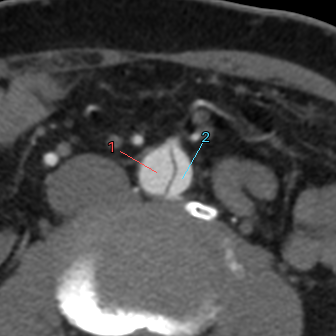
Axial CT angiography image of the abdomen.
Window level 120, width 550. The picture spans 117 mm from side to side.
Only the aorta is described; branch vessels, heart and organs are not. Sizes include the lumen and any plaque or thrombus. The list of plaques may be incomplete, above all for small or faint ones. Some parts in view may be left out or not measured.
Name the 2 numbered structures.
1. True lumen of the abdominal aorta.
2. False lumen of the abdominal aorta.
Dissection of the abdominal aorta.